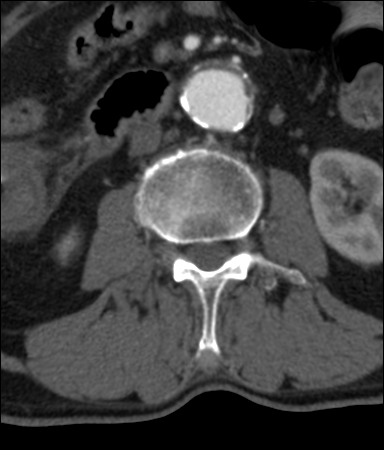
Axial CT angiography image of the abdomen.
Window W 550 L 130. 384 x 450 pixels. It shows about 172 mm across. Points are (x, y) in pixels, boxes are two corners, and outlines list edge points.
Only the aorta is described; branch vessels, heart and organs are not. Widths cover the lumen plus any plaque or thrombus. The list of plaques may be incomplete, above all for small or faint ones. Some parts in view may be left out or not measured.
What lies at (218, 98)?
Lumen of the abdominal aorta.
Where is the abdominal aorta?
(182, 57)-(252, 131).
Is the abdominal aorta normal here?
Aneurysmal dilatation.
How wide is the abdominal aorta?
Diameter about 32 mm.
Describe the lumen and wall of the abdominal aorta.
Lumen: outline (208, 71) (227, 72) (239, 78) (242, 84) (243, 94) (248, 99) (245, 116) (231, 128) (218, 128) (200, 117) (188, 97) (186, 87) (194, 76), about 280 HU. Non-calcified wall material: (223, 65), on the anterior side, about 60 HU. Calcified plaque: (184, 103), on the right posterior side; (240, 125), along the left posterior wall.